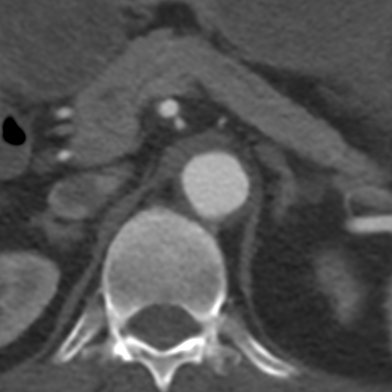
CT angiogram of the abdomen, axial slice.
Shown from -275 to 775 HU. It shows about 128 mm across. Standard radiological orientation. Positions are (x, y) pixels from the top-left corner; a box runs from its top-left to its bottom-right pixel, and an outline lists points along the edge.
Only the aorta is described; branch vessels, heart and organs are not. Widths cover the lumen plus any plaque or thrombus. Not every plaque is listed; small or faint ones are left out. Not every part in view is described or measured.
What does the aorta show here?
Abdominal aorta: (183, 152)-(258, 227)
- finding: no aneurysm, dissection or stenosis
- size: about 25 mm across
- contrast-filled lumen: outline (212, 152) (223, 152) (237, 160) (248, 177) (248, 193) (243, 202) (228, 213) (204, 217) (193, 208) (183, 188) (183, 170) (195, 156), near 450 HU
- non-calcified plaque or thrombus: outline (239, 158) (252, 167) (258, 179) (258, 200) (243, 221) (231, 227) (210, 227) (204, 223) (205, 218) (218, 218) (237, 209) (249, 193) (249, 177) (238, 163), along the left posterior wall, near 50 HU